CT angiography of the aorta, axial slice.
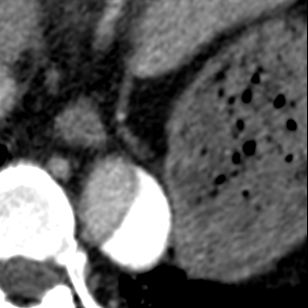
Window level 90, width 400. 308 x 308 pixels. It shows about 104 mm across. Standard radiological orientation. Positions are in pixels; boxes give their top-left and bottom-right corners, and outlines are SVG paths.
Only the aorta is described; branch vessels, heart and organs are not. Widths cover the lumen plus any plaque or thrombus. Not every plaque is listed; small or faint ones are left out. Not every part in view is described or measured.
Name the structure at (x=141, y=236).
False lumen of the aorta.
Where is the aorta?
x1=80 y1=162 x2=170 y2=268.
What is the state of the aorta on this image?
Dissection.
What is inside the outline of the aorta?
True lumen: (x=112, y=202), on the right anterior side. False lumen: (x=141, y=236), along the left posterior wall, near 350 HU.
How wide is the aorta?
Short axis about 29 mm (oblique cut).